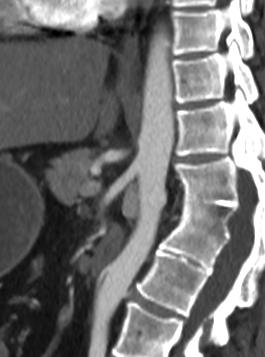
CT angiogram of the abdomen, sagittal view.
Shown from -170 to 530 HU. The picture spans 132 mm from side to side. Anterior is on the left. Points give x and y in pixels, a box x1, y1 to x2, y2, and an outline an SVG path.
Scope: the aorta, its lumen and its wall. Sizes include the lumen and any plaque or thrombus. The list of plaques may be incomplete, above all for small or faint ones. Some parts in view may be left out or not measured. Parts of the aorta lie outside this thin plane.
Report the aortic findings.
[{"segment": "aorta from the descending thoracic part to the abdominal part", "location": "outline M160 27H166L168 32V71L171 95L174 96L170 104L174 139L164 177L165 202L148 253L106 324V340H91L98 293L108 266L122 252L140 218L138 178L133 172V164L142 130L148 59L152 40Z", "finding": "no aneurysm, dissection or stenosis", "size": "up to about 17 mm wide on this picture"}]